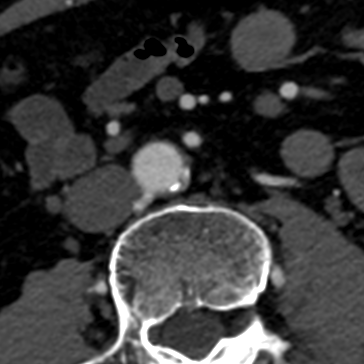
Transverse CT angiography image through the abdomen.
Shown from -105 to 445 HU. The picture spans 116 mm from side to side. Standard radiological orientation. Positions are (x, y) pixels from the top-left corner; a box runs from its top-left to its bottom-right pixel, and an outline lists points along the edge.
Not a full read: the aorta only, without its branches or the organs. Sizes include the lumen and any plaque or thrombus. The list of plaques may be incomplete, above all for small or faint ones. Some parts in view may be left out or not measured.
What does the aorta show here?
Abdominal aorta outline (150, 143) (178, 145) (191, 160) (189, 179) (180, 190) (146, 192) (135, 181) (133, 160): not aneurysmal, dissected or narrowed, 19 x 16 mm. Contrast-filled lumen: about 250 HU. Calcified plaque: (174, 187), along the left posterior wall.